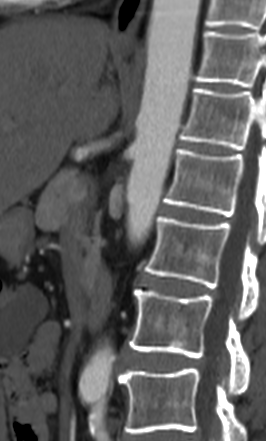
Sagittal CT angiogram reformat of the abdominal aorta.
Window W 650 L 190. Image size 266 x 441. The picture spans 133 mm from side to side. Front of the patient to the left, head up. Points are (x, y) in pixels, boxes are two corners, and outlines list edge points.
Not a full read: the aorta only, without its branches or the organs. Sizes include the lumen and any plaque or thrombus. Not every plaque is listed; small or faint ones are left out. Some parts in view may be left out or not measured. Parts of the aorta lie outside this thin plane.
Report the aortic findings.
Aorta from the descending thoracic part to the abdominal part: outline (151, 0) (200, 0) (200, 13) (199, 20) (195, 22) (192, 37) (187, 90) (181, 105) (179, 125) (162, 180) (158, 204) (146, 233) (139, 240) (133, 240) (129, 233) (127, 186) (134, 160) (129, 158) (127, 150) (136, 140) (138, 133) (135, 123) (141, 108) (146, 81)
- finding: not aneurysmal, dissected or narrowed
- size: up to about 22 mm wide on this picture
Abdominal aorta: (79, 350)-(113, 388)
- finding: single lumen, without aneurysm or stenosis
- size: only partly in this plane